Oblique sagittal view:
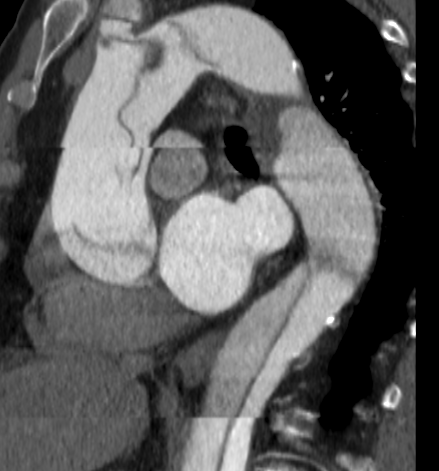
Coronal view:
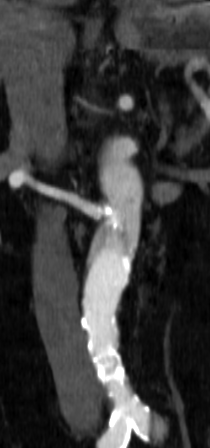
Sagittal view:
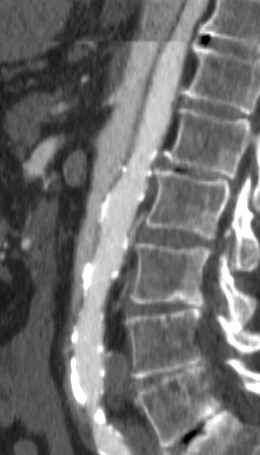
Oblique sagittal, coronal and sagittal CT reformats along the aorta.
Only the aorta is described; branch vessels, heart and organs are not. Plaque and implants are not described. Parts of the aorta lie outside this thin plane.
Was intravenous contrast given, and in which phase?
Arterial phase.
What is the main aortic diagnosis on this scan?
Taken as a whole, the scan shows an untreated aortic dissection.